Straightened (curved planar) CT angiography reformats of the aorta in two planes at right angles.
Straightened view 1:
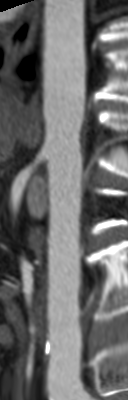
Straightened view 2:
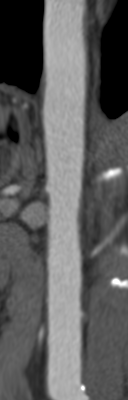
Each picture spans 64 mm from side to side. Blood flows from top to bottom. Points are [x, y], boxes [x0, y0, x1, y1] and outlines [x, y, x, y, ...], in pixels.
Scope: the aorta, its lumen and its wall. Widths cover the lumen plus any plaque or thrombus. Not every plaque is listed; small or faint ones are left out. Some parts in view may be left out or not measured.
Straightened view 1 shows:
[{"segment": "aorta from the descending thoracic part to the abdominal part", "location": "[41, 0, 89, 399]", "finding": "no aneurysm, dissection or stenosis", "size": "greatest width here about 21 mm", "non-calcified plaque or thrombus": "[82, 132], near 40 HU", "calcified plaque": "[47, 349]"}]
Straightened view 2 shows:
[{"segment": "aorta from the descending thoracic part to the abdominal part", "location": "[42, 0, 89, 399]", "finding": "single lumen, without aneurysm or stenosis", "size": "greatest width here about 22 mm", "non-calcified plaque or thrombus": "[85, 23]", "calcified plaque": "[82, 388]"}]
Impression:
No aneurysm, dissection or stenosis here. Atherosclerosis, with calcified plaque and non-calcified plaque or thrombus.